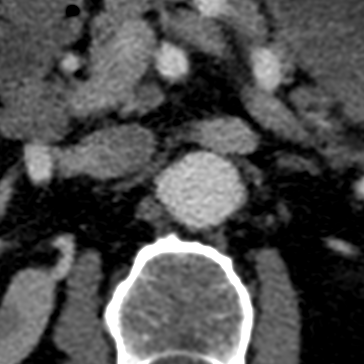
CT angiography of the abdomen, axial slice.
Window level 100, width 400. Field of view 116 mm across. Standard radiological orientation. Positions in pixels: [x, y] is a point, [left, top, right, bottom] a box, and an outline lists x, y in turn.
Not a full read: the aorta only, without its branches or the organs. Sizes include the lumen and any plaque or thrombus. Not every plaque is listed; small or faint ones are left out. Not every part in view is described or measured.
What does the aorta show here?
[{"segment": "abdominal aorta", "location": "[159, 152, 242, 227]", "finding": "not aneurysmal, dissected or narrowed", "size": "about 25 mm across"}]